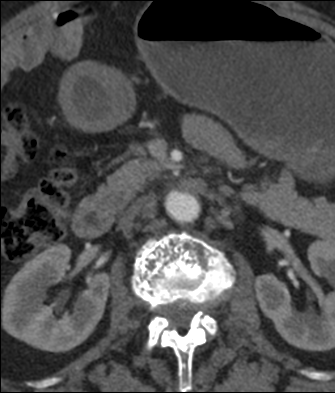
CT angiogram of the abdomen, axial slice.
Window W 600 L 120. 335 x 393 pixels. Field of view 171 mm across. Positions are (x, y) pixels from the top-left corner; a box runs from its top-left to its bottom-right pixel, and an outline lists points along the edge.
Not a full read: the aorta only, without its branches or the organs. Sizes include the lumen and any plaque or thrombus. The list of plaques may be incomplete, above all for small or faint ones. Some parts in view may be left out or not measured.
FINDINGS
Abdominal aorta (165, 187)-(201, 227): not aneurysmal, dissected or narrowed, 21 x 18 mm. Patent lumen: outline (173, 190) (179, 193) (188, 193) (197, 201) (199, 210) (195, 218) (181, 222) (169, 213) (165, 202) (166, 197). Non-calcified plaque or thrombus: (183, 190), along the anterior wall; (187, 225), on the posterior side.
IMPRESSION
No aneurysm, dissection or stenosis here. Atherosclerosis, with non-calcified plaque or thrombus.